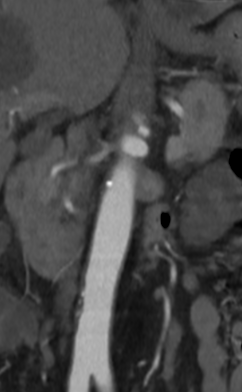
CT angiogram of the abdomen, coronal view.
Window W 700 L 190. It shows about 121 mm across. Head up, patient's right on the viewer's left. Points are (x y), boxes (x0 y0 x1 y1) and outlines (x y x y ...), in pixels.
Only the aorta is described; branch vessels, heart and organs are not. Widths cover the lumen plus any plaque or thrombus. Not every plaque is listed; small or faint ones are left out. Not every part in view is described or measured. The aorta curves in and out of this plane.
FINDINGS
Abdominal aorta outline (121 164 127 164 132 174 131 220 109 307 112 309 107 331 109 368 72 368 77 335 73 309 81 303 82 269 92 254 98 217 109 188 106 182 113 178): single lumen, without aneurysm or stenosis, up to about 17 mm wide on this picture. Non-calcified plaque or thrombus: (77 317); (80 306); (85 270). Calcified plaque: (109 183).
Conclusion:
No aneurysm, dissection or stenosis here. Atherosclerosis, with calcified plaque and non-calcified plaque or thrombus.